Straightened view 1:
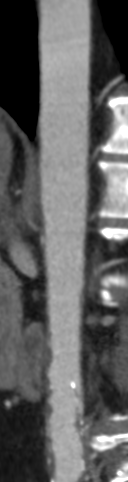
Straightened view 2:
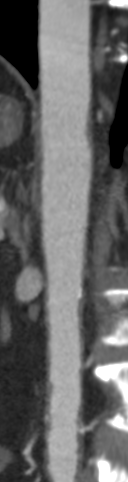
Straightened (curved planar) CT angiography reformats of the aorta in two planes at right angles.
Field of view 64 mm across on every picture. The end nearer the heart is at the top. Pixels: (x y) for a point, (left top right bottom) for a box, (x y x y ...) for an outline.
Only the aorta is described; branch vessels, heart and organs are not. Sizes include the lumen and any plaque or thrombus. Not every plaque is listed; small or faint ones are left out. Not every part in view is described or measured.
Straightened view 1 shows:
Aorta from the descending thoracic part to the abdominal part: outline (40 0 89 2 78 340 83 404 78 418 85 470 77 481 52 481 44 449 50 418 44 417 44 404 50 382 43 364 51 336 49 281 41 243 45 231 40 171)
- finding: not aneurysmal, dissected or narrowed
- size: greatest width here about 24 mm
- non-calcified wall material: (47 411); outline (47 348 51 352 51 361 48 367 44 367); (48 453)
- wall calcification: (73 385)
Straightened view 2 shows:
Aorta from the descending thoracic part to the abdominal part: outline (40 0 88 0 85 133 90 171 78 321 81 413 77 421 83 427 83 439 80 472 74 481 53 481 43 463 49 456 44 420 49 410 44 400 51 385 46 377 50 372 46 364 49 277 41 211)
- finding: not aneurysmal, dissected or narrowed
- size: greatest width here about 24 mm
- non-calcified wall material: (47 427); (79 438)
Summary:
No aneurysm, dissection or stenosis here. Atherosclerosis, with calcified plaque and non-calcified plaque or thrombus.